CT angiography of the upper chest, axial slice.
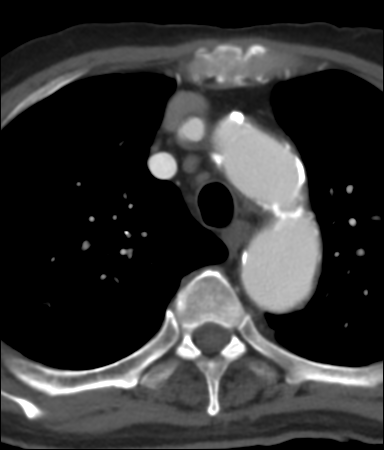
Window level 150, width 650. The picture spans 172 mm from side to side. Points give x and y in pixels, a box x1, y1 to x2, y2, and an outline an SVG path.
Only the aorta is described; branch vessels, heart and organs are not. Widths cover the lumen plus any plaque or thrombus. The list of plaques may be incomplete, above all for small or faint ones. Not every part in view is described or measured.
Aorta:
Aortic arch outline M230 111H239L262 134L286 146L300 160L305 173L302 207L312 213L317 225L315 240L320 258L312 271L309 289L283 309L260 305L243 281V249L268 230L276 218L233 182L215 155L216 131L221 118Z: not aneurysmal, dissected or narrowed, seen along its length, about 31 mm in width. Calcified plaque: (x=218, y=158); (x=237, y=116); (x=244, y=257); (x=275, y=207); (x=301, y=170).
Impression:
In the parts described, no aneurysm, dissection or stenosis here. Calcified plaque.